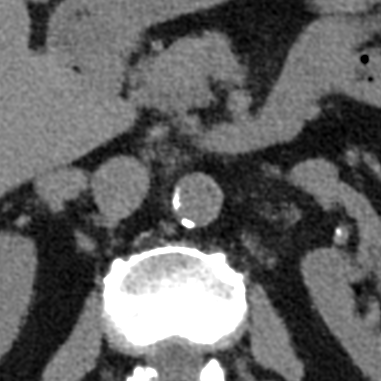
Axial CT image of the abdomen.
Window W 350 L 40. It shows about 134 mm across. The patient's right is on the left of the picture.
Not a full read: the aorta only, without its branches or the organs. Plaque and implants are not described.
The image passes through the abdominal aorta.
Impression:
No intravenous contrast. Attenuation in the aorta is near 40 HU. No significant aortic disease.